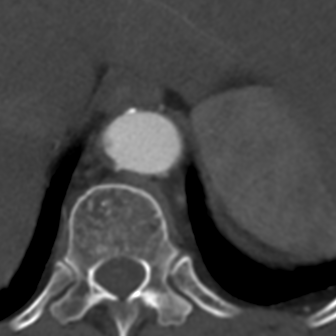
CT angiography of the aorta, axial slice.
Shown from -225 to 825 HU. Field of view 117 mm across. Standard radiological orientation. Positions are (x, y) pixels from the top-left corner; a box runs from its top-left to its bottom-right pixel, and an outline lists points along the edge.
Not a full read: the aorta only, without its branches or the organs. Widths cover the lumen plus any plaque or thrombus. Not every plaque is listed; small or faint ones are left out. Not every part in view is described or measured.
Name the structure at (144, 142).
Lumen of the aorta.
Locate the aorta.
Outline (126, 108) (155, 112) (175, 126) (180, 139) (179, 155) (163, 175) (114, 169) (104, 161) (100, 138).
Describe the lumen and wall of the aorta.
Lumen: near 480 HU. Non-calcified wall material: (108, 160), on the right posterior side.
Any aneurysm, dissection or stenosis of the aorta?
Not aneurysmal, dissected or narrowed.
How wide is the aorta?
Short axis about 23 mm (oblique cut).